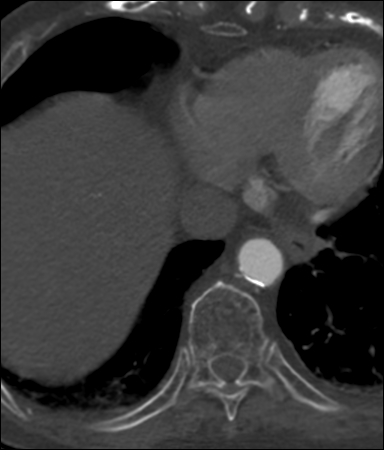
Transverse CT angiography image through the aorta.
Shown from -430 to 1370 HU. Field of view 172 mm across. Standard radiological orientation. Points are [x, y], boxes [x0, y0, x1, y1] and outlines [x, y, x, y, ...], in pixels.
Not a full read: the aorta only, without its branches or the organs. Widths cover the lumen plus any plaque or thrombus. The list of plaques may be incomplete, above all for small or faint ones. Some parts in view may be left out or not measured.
FINDINGS
Aorta outline [252, 239, 269, 240, 281, 254, 281, 273, 267, 287, 252, 284, 239, 271, 237, 257, 240, 248]: single lumen, without aneurysm or stenosis, 22 x 20 mm. Lumen: near 720 HU. Calcified plaque: [259, 283], on the posterior side.
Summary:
No aneurysm, dissection or stenosis here. Calcified plaque.